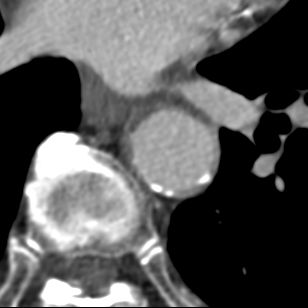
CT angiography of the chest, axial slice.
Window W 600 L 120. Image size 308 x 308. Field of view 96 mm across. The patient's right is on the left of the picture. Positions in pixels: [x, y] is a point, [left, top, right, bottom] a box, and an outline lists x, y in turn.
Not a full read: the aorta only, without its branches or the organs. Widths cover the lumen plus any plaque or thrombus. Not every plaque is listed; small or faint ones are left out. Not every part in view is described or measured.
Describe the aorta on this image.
[{"segment": "descending aorta", "location": "[126, 105, 217, 195]", "finding": "no aneurysm, dissection or stenosis", "size": "diameter about 28 mm", "contrast-filled lumen": "[173, 149]", "non-calcified wall material": "outline [150, 107, 159, 110, 131, 132, 132, 121], on the right anterior side", "calcified plaque": "[157, 188], on the posterior side; [204, 179], on the left posterior side"}]